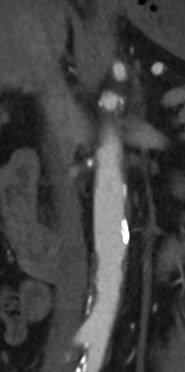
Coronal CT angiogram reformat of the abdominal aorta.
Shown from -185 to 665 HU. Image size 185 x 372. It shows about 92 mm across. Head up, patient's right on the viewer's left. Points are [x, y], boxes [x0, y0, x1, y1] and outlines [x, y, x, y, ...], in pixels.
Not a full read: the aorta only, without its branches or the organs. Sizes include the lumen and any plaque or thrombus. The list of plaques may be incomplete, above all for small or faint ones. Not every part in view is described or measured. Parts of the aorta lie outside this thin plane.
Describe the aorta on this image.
[{"segment": "abdominal aorta", "location": "outline [107, 135, 116, 137, 118, 161, 130, 165, 118, 170, 127, 188, 130, 236, 118, 287, 121, 304, 114, 308, 107, 342, 84, 347, 75, 338, 89, 317, 90, 289, 97, 288, 91, 273, 97, 169, 88, 161]", "finding": "not aneurysmal, dissected or narrowed", "size": "greatest width here about 18 mm", "non-calcified wall material": "[94, 292]; [95, 264]; [123, 166]", "wall calcification": "[90, 163]; [126, 235]"}]